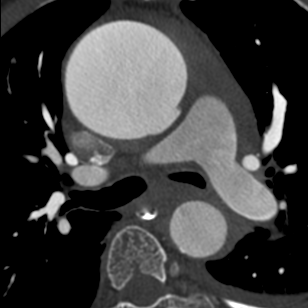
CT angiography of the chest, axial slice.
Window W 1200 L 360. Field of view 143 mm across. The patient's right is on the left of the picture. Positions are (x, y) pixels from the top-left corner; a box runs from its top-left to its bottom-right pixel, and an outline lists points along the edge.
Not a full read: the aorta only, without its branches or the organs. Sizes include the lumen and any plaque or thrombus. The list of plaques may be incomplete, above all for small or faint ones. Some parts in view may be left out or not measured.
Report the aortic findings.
Ascending aorta outline (118, 19) (143, 22) (164, 32) (181, 48) (189, 66) (187, 86) (177, 118) (158, 133) (138, 140) (115, 139) (84, 127) (69, 109) (65, 96) (65, 63) (78, 41) (97, 25): aneurysmal dilatation, measuring 58 by 56 mm.
Descending thoracic aorta outline (187, 200) (212, 203) (225, 215) (228, 225) (225, 244) (209, 257) (190, 257) (182, 254) (169, 236) (169, 218) (175, 208): single lumen, without aneurysm or stenosis, about 28 mm across. Calcified plaque: (183, 250), along the right posterior wall.